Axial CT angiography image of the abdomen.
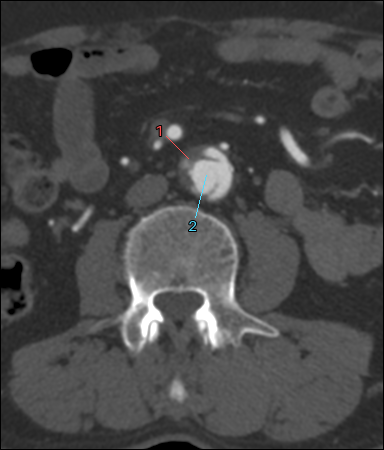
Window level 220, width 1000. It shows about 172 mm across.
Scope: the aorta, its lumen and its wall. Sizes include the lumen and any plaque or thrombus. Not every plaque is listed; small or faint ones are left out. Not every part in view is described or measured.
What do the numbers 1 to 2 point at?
1. Non-calcified wall material in the abdominal aorta.
2. True lumen of the abdominal aorta.
Dissection of the abdominal aorta.